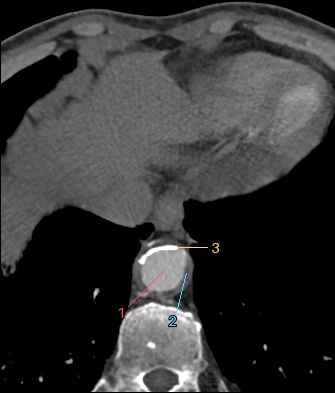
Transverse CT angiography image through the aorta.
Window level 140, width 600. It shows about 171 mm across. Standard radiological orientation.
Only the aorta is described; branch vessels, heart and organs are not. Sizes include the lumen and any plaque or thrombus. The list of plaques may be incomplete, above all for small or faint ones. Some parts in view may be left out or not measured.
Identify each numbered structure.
1. Contrast-filled lumen of the aorta.
2. Non-calcified wall material in the aorta.
3. Wall calcification in the aorta.
Mild dilatation of the aorta. Atherosclerosis, with calcified and non-calcified wall material.